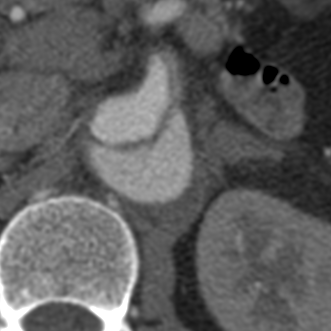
CT angiogram of the abdomen, axial slice.
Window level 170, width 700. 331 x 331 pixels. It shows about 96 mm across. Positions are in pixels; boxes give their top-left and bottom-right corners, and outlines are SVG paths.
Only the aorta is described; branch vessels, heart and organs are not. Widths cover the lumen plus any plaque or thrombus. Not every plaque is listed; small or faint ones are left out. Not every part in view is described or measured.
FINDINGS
Abdominal aorta outline M139 91L159 96L184 121L189 174L186 184L174 196L132 198L109 184L95 163L93 121L100 107L107 100L128 98Z: dissected, with a true and a false lumen, 33 x 28 mm. True lumen: outline M139 91H151L166 103L151 134L135 141L128 138L107 143L93 133V121L107 100L128 98Z, on the right anterior side. False lumen: outline M175 115L184 121L189 174L174 196L132 198L102 177V169L95 163V148L121 155L140 153L145 162L146 153L160 142Z, along the posterior wall, near 230 HU.
Impression:
Dissection of the abdominal aorta.